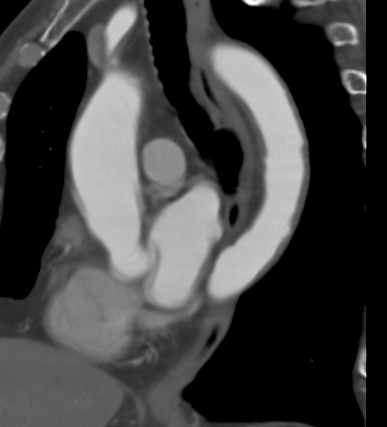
CT angiography, oblique sagittal view along the aortic arch.
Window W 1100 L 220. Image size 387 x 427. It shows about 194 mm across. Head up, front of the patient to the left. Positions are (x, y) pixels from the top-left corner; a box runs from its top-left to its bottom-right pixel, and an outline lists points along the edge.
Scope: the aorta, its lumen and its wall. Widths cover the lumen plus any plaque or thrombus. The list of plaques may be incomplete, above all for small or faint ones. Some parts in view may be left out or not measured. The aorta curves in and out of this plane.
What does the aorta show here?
Ascending aorta (70, 61)-(142, 244): single lumen, without aneurysm or stenosis, greatest width here about 33 mm.
Descending thoracic aorta outline (219, 45) (240, 47) (257, 55) (291, 97) (290, 106) (303, 140) (304, 172) (290, 232) (254, 278) (238, 292) (217, 300) (208, 290) (209, 279) (220, 253) (254, 224) (263, 206) (266, 155) (262, 133) (250, 108) (214, 70) (210, 54): not aneurysmal, dissected or narrowed, only partly in this plane.